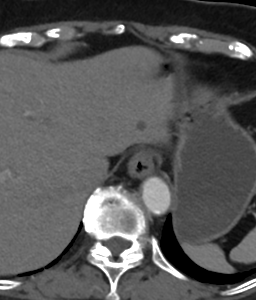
Transverse CT angiography image through the aorta.
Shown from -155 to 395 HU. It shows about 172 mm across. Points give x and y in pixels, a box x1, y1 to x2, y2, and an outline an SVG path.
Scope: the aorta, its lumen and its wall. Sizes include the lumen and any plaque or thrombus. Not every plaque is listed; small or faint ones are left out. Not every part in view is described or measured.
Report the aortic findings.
Aorta: x1=140 y1=175 x2=170 y2=213
- finding: not aneurysmal, dissected or narrowed
- size: short axis about 20 mm (oblique cut)
- lumen: outline M147 181L161 183L168 188L170 194L169 205L162 213H154L149 210L141 198L143 185Z